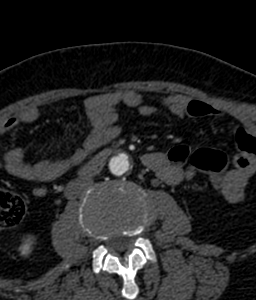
Transverse CT angiogram image through the abdomen.
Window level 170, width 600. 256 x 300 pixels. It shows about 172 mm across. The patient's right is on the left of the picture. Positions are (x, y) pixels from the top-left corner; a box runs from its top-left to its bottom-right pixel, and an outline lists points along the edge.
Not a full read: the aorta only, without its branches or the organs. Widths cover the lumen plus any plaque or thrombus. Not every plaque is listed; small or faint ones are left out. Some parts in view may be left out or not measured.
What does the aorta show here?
Abdominal aorta (110, 153)-(131, 174): no aneurysm, dissection or stenosis, about 15 mm across. Patent lumen: outline (122, 153) (127, 156) (128, 168) (121, 174) (115, 174) (110, 169) (110, 161) (113, 157).